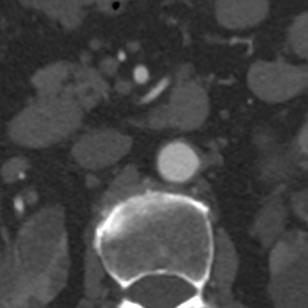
Transverse CT angiography image through the abdomen.
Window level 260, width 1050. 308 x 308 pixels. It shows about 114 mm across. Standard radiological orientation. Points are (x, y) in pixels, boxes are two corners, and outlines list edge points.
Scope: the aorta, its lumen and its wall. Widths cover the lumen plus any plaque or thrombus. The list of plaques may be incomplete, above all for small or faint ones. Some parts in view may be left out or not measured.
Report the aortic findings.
[{"segment": "abdominal aorta", "location": "(159, 142)-(196, 180)", "finding": "not aneurysmal, dissected or narrowed", "size": "measuring 15 by 14 mm"}]